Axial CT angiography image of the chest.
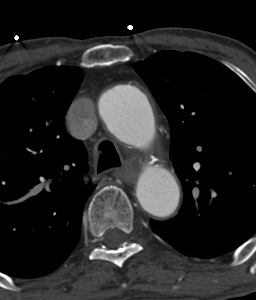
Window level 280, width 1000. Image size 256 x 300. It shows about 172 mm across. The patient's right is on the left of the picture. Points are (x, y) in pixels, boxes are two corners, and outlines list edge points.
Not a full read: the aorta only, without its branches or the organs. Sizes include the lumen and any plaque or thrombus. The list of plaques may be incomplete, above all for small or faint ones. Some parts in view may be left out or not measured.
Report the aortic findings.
Ascending aorta: (99, 85)-(154, 148)
- finding: not aneurysmal, dissected or narrowed
- size: short axis about 33 mm (oblique cut)
Descending thoracic aorta: (136, 157)-(178, 216)
- finding: no aneurysm, dissection or stenosis
- size: short axis about 27 mm (oblique cut)
- patent lumen: near 450 HU
- calcified plaque: (154, 159), along the anterior wall